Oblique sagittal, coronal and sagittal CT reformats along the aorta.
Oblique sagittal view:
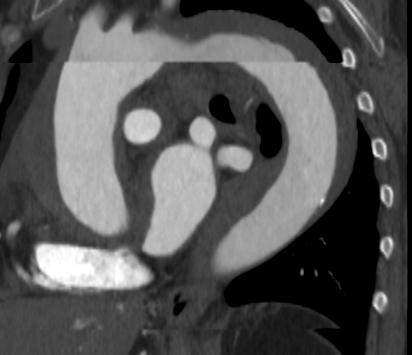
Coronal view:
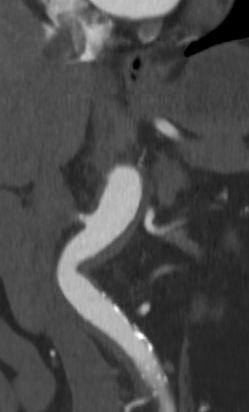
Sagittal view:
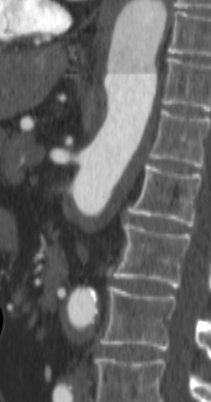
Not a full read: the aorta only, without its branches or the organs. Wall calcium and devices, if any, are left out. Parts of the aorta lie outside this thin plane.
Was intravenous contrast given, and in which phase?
This is an arterial-phase CT angiogram.
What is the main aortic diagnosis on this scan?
Taken as a whole, the scan shows an untreated aortic dissection.